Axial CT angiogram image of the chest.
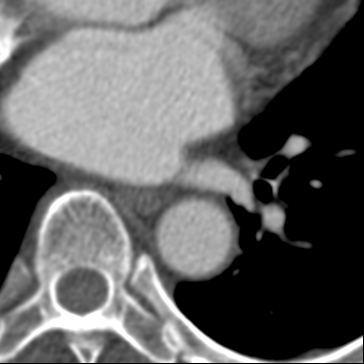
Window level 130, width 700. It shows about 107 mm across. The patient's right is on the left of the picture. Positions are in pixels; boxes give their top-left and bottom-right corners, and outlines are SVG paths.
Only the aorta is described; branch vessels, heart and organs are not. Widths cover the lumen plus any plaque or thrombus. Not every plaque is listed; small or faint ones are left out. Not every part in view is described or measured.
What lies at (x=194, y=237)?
Lumen of the descending aorta.
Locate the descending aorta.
Outline M181 202L212 204L228 223L230 244L226 255L205 274H189L172 267L158 248V228L165 214Z.
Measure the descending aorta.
Diameter about 21 mm.
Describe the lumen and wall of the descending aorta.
Lumen: about 250 HU.
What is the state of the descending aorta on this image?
Not aneurysmal, dissected or narrowed.